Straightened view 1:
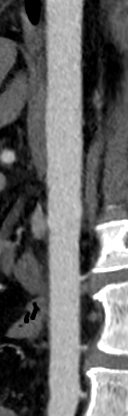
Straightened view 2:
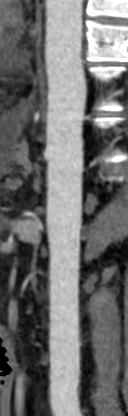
CT angiogram: the aorta straightened along its center line, two perpendicular views.
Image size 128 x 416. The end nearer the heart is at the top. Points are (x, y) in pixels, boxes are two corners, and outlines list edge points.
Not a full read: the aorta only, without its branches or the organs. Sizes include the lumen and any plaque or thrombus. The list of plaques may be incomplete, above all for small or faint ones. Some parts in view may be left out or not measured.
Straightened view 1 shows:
Aorta from the descending thoracic part to the abdominal part (46, 0)-(81, 415): not aneurysmal, dissected or narrowed.
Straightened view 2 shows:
Aorta from the descending thoracic part to the abdominal part (46, 0)-(84, 415): single lumen, without aneurysm or stenosis.
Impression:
No aneurysm, dissection or stenosis here.